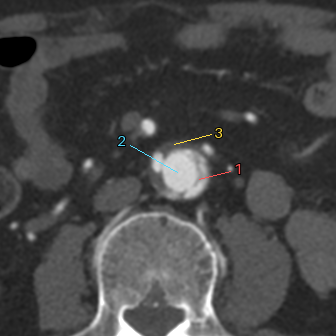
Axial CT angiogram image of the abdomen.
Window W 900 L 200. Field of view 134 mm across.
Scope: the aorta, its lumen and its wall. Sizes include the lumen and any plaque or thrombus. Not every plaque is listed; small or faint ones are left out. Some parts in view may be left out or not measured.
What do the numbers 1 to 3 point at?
1. False lumen of the abdominal aorta.
2. True lumen of the abdominal aorta.
3. Non-calcified wall material in the abdominal aorta.
Dissection of the abdominal aorta.